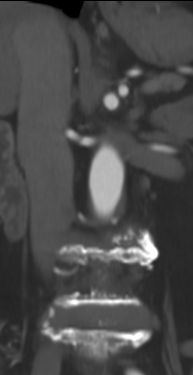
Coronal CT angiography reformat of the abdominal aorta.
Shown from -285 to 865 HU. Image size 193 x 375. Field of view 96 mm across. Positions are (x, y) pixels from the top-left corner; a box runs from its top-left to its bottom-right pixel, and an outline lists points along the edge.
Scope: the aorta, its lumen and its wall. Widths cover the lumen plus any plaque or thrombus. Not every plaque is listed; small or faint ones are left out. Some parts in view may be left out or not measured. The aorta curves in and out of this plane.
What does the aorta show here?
Abdominal aorta (89, 144)-(124, 221): single lumen, without aneurysm or stenosis, up to about 18 mm wide on this picture. Non-calcified wall material: (119, 208).